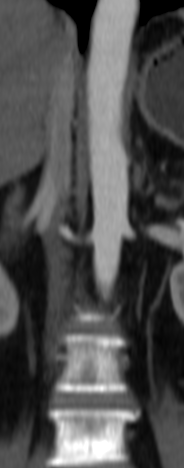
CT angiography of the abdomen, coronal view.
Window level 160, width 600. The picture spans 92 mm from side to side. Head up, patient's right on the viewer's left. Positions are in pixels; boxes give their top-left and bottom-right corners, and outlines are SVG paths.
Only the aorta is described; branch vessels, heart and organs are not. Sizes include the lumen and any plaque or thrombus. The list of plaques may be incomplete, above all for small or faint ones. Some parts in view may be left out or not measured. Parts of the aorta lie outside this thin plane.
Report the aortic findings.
Aorta from the descending thoracic part to the abdominal part x1=88 y1=0 x2=136 y2=289: single lumen, without aneurysm or stenosis, greatest width here about 19 mm.